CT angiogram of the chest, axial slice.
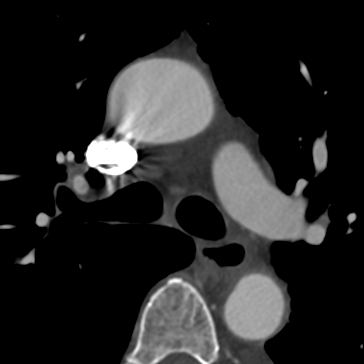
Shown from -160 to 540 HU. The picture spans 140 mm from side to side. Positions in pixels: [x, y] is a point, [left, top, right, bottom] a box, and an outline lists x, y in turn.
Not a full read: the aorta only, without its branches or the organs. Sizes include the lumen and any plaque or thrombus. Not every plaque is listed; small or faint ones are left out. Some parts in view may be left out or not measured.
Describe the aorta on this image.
Proximal ascending aorta: [109, 59, 213, 143]
- finding: borderline in width, below aneurysm size; no dissection or stenosis
- size: diameter about 37 mm
Descending aorta: [221, 273, 283, 339]
- finding: not aneurysmal, dissected or narrowed
- size: 26 x 24 mm
- non-calcified wall material: [229, 288], on the right anterior side